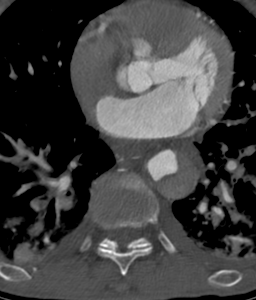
Axial CT angiogram image of the chest.
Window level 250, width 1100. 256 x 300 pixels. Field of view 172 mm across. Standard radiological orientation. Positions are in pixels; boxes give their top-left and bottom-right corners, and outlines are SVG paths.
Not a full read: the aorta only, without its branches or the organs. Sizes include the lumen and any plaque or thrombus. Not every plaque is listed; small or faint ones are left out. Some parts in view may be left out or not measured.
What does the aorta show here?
Descending aorta x1=148 y1=150 x2=192 y2=194: dissection, measuring 33 by 25 mm. True lumen: (x=163, y=164), on the right anterior side, near 480 HU. Non-calcified plaque or thrombus: outline M177 158L184 160L190 166L192 170V182L184 192L180 194H168L158 186L156 181L177 170Z, on the left posterior side.